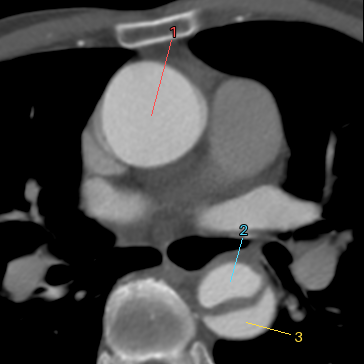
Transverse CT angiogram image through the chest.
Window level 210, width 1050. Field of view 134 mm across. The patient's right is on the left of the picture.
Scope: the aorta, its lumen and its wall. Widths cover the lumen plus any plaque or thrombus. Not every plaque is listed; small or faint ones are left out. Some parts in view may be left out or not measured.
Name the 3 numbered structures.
1. Lumen of the ascending aorta.
2. True lumen of the descending thoracic aorta.
3. False lumen of the descending thoracic aorta.
Mild dilatation of the ascending aorta. Dissection of the descending thoracic aorta. The ascending aorta is spared here and on the rest of the scan: Stanford type B.